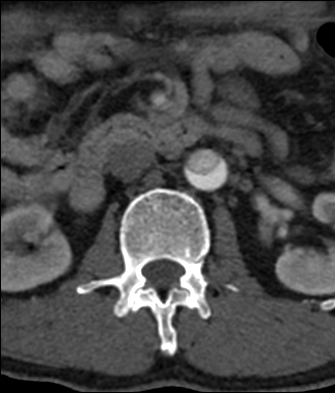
Transverse CT angiography image through the abdomen.
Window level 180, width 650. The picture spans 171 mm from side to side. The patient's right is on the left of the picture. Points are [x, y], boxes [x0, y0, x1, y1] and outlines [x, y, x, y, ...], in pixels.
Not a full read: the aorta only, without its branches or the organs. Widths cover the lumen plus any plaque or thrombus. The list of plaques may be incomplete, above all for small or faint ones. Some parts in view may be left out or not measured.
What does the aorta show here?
Abdominal aorta [185, 151, 226, 189]: dissected, with a true and a false lumen, about 21 mm across. True lumen: outline [199, 151, 211, 151, 221, 158, 211, 172, 198, 173, 187, 168, 189, 160], on the anterior side. False lumen: outline [221, 160, 226, 164, 226, 179, 214, 189, 197, 188, 185, 175, 186, 170, 198, 174, 211, 173, 220, 165, 218, 163], along the posterior wall, about 350 HU.